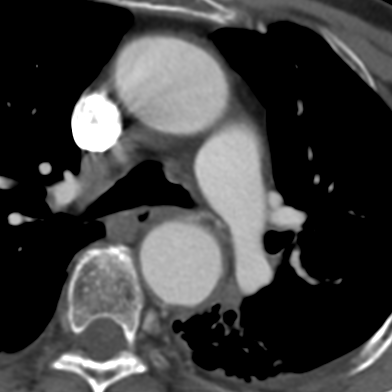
CT angiogram of the chest, axial slice.
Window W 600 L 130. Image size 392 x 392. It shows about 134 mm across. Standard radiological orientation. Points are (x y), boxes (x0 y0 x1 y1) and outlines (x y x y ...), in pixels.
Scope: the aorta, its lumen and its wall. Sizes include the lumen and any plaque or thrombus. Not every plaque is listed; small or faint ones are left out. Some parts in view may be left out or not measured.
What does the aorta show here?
Ascending aorta (115 37 226 133): single lumen, without aneurysm or stenosis, about 32 mm wide, cut at a slant.
Descending thoracic aorta (139 218 223 307): no aneurysm, dissection or stenosis, about 30 mm across.